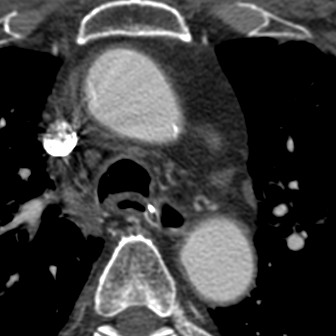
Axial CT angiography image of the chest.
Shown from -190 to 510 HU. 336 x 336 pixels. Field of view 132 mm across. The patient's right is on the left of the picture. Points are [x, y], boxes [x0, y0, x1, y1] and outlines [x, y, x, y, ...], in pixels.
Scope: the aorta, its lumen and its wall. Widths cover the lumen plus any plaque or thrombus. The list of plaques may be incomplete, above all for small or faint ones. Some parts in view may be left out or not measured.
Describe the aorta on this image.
Ascending aorta: [82, 49, 180, 141]
- finding: not aneurysmal, dissected or narrowed
- size: about 31 mm wide, cut at a slant
- lumen: about 290 HU
- wall calcification: [176, 129], along the left posterior wall
Descending thoracic aorta: [179, 217, 258, 303]
- finding: wider than usual
- size: about 33 mm across
- non-calcified plaque or thrombus: outline [240, 226, 249, 234, 258, 257, 258, 274, 251, 287, 248, 285, 254, 264, 249, 243], on the left side, near 50 HU